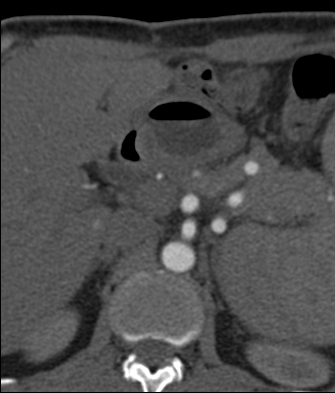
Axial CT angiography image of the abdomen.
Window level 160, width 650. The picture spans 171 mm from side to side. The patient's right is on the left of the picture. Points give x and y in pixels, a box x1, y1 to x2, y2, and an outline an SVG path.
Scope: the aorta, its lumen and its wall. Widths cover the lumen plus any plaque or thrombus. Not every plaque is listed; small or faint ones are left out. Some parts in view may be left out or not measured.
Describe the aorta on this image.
Abdominal aorta x1=162 y1=242 x2=192 y2=271: not aneurysmal, dissected or narrowed, about 16 mm across.